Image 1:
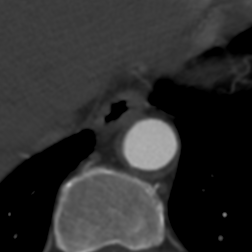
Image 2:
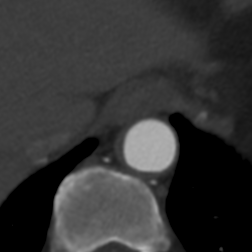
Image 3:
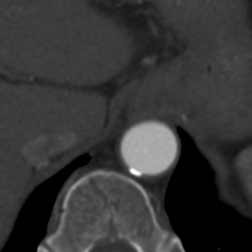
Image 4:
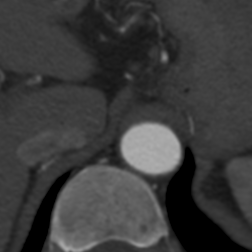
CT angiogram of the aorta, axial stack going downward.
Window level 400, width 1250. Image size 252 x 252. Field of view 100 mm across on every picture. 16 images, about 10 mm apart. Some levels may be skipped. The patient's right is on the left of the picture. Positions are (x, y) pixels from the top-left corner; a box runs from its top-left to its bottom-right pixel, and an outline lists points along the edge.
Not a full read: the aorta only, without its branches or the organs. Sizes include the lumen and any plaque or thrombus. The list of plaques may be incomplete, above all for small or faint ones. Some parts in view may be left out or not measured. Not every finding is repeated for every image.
Image 3. Aorta (120, 121)-(176, 174): no aneurysm, dissection or stenosis, about 22 mm across. Calcified plaque: (133, 171), on the right posterior side.
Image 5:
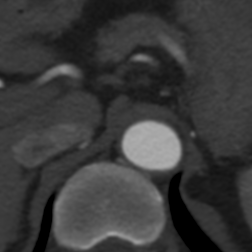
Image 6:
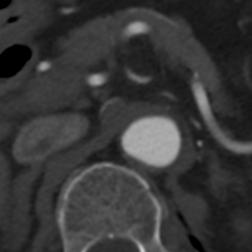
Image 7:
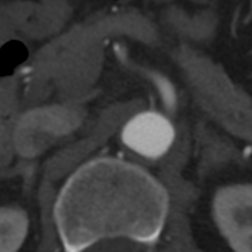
Image 7. Aorta (122, 111)-(173, 164): single lumen, without aneurysm or stenosis, diameter about 21 mm. Non-calcified plaque or thrombus: (139, 159), on the right posterior side.
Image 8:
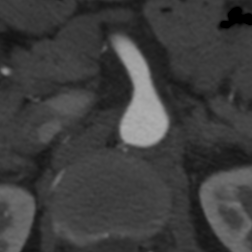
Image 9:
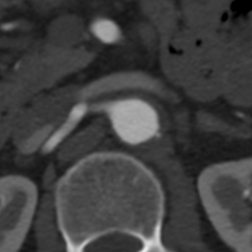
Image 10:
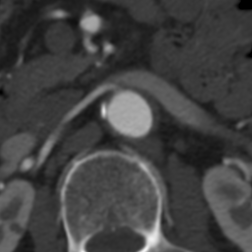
Image 8. Abdominal aorta (120, 99)-(171, 157): not aneurysmal, dissected or narrowed, measuring 24 by 21 mm. Contrast-filled lumen: (144, 123). Non-calcified plaque or thrombus: (151, 150), on the posterior side.
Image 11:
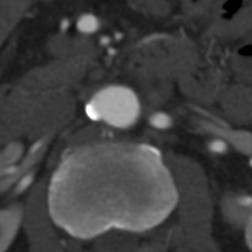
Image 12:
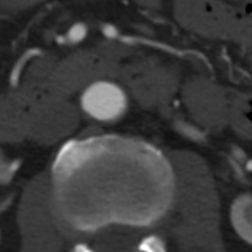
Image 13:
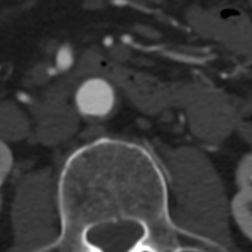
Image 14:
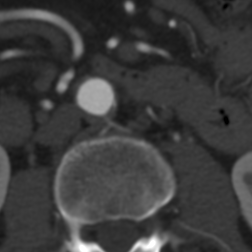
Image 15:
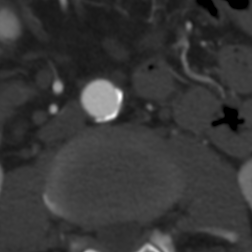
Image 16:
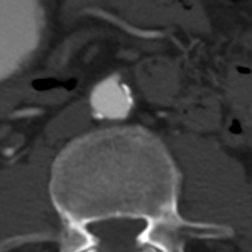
Image 14. Abdominal aorta (76, 79)-(114, 120): not aneurysmal, dissected or narrowed, measuring 17 by 15 mm.
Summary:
No aneurysm, dissection or stenosis on these images. Calcified and non-calcified wall material.